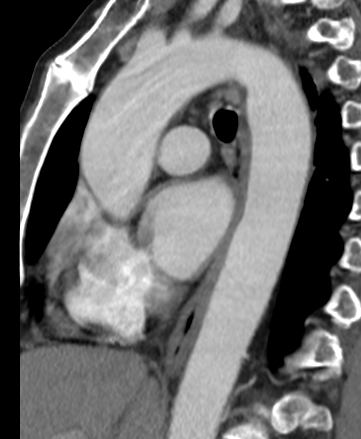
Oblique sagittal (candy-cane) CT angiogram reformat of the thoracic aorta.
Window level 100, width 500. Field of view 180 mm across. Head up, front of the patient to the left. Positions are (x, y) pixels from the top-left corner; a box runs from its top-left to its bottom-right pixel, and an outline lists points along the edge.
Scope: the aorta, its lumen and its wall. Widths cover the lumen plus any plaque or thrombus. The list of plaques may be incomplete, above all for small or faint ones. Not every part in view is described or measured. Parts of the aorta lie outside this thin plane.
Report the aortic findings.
Aorta from the ascending part to the descending thoracic part outline (183, 33) (192, 41) (218, 33) (275, 56) (298, 89) (313, 136) (301, 207) (213, 438) (169, 436) (188, 362) (245, 213) (253, 132) (247, 86) (229, 76) (184, 100) (160, 129) (146, 183) (90, 183) (82, 156) (102, 95) (136, 49) (161, 39) (170, 44): mild dilatation in the descending part.